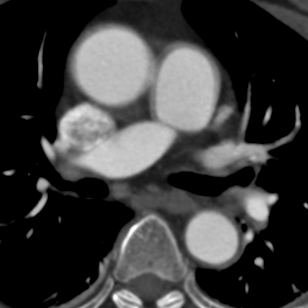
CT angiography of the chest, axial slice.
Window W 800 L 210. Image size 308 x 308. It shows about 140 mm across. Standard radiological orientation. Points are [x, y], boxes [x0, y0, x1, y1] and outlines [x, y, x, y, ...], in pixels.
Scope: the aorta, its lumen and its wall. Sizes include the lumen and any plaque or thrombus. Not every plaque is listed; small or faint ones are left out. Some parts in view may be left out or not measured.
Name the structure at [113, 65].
Lumen of the ascending aorta.
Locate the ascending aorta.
[74, 27, 152, 104].
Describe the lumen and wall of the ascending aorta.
Lumen: near 400 HU.
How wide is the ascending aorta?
About 35 mm across.
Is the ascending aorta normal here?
Borderline in width, below aneurysm size; no dissection or stenosis.
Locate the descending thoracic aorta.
[187, 211, 237, 263].
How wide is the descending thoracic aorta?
About 24 mm across.
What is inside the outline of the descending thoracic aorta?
Lumen: near 400 HU.
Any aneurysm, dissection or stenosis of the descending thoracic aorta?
Single lumen, without aneurysm or stenosis.